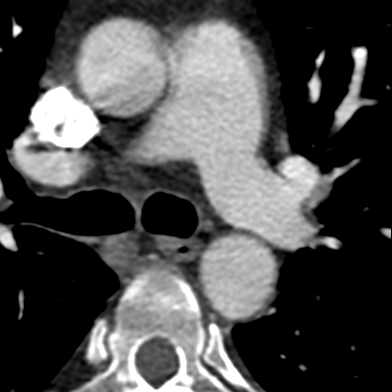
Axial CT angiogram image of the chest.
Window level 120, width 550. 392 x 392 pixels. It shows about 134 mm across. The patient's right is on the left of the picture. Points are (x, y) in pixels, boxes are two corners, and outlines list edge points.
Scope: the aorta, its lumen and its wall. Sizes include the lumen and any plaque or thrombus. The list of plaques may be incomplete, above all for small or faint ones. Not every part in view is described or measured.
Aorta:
Ascending aorta outline (118, 20) (140, 24) (150, 34) (161, 61) (156, 93) (146, 105) (134, 111) (117, 111) (114, 107) (96, 105) (82, 89) (78, 76) (78, 62) (86, 40) (100, 26): single lumen, without aneurysm or stenosis, about 30 mm across.
Descending thoracic aorta outline (237, 240) (254, 240) (273, 261) (273, 270) (269, 290) (260, 299) (260, 305) (248, 315) (227, 317) (213, 305) (206, 292) (204, 255) (217, 242): normal, 27 x 24 mm. Lumen: about 230 HU.
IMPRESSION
No aneurysm, dissection or stenosis here.